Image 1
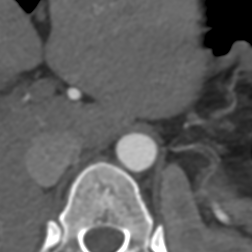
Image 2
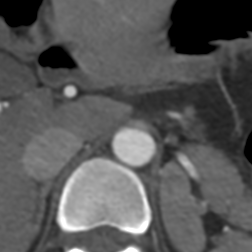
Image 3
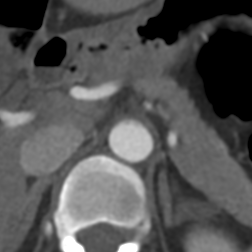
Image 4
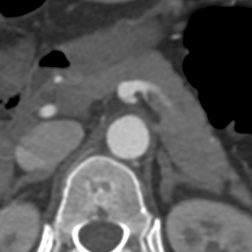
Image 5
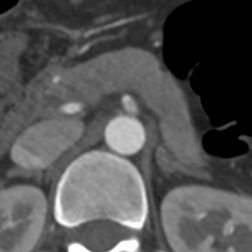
Consecutive axial CT angiography images running from head to feet.
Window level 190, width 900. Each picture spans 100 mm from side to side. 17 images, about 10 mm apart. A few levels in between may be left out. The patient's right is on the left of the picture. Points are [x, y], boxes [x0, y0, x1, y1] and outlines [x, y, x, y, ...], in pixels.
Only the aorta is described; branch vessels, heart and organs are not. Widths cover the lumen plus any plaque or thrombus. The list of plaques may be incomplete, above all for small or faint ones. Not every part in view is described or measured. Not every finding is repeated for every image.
Image 5. Abdominal aorta [106, 117, 144, 153]: unremarkable, measuring 16 by 15 mm.
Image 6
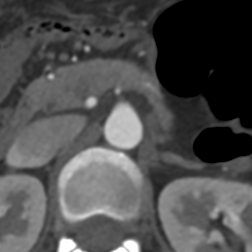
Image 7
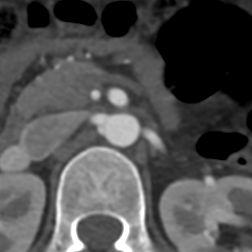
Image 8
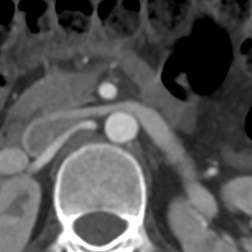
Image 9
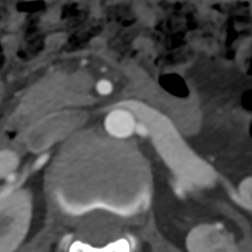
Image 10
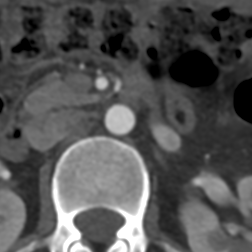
Image 6. Abdominal aorta [106, 105, 140, 148]: normal, short axis about 14 mm (oblique cut).
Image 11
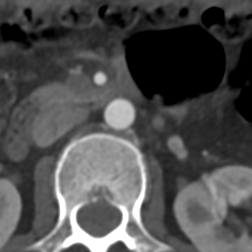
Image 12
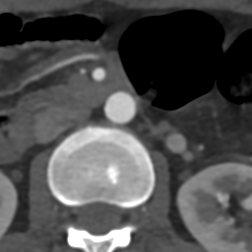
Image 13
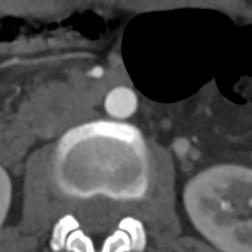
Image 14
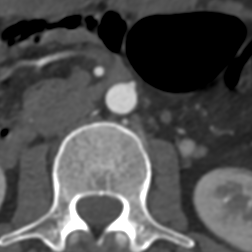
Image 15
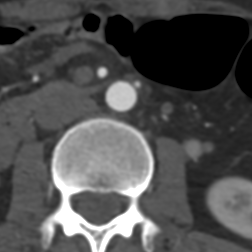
Image 15. Abdominal aorta [106, 83, 135, 109]: normal, measuring 12 by 11 mm.
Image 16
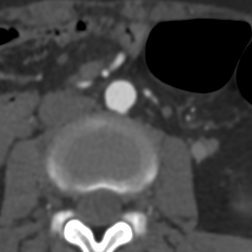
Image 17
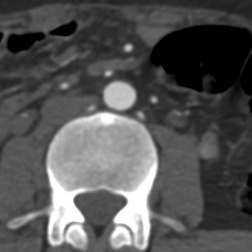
Image 16. Abdominal aorta [106, 81, 133, 111]: unremarkable, measuring 12 by 11 mm.
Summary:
Normal aorta on these images.